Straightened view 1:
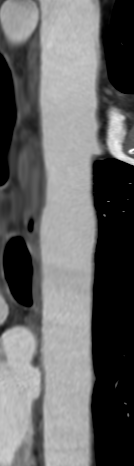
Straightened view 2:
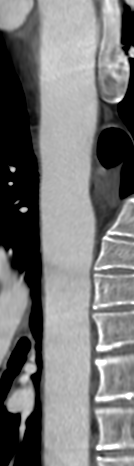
Straightened (curved planar) CT angiogram reformats of the aorta in two planes at right angles.
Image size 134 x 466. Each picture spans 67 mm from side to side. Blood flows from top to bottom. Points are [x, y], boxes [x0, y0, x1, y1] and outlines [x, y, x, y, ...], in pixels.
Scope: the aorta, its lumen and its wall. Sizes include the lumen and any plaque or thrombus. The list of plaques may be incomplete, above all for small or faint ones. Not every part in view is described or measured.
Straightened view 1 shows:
Aorta from the ascending part to the descending thoracic part [39, 0, 100, 465]: normal, greatest width here about 29 mm.
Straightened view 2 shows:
Aorta from the ascending part to the descending thoracic part [39, 0, 99, 465]: unremarkable, up to about 29 mm wide on this picture.
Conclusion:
Normal aorta here.